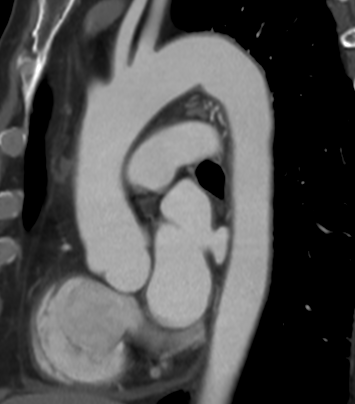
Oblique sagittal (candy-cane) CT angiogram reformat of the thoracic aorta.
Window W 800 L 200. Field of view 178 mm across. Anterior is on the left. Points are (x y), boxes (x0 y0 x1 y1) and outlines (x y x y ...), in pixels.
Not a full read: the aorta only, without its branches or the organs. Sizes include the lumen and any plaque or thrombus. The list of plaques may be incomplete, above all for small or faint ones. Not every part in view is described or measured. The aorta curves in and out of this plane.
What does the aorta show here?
Aorta from the ascending part to the diaphragm: (77 37 269 403)
- finding: no aneurysm, dissection or stenosis
- size: up to about 28 mm wide on this picture